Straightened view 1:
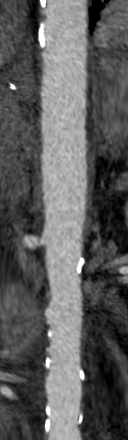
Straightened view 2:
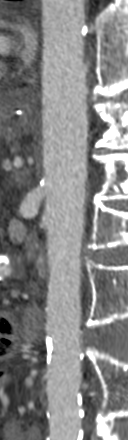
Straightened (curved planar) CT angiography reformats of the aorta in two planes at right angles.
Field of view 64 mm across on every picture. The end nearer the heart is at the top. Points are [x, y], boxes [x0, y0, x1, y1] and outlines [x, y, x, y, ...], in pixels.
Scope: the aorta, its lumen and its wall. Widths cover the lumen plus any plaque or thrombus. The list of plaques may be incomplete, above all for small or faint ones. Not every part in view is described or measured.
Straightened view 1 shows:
Aorta from the descending thoracic part to the abdominal part [38, 0, 86, 439]: not aneurysmal, dissected or narrowed, greatest width here about 22 mm. Calcified plaque: [41, 37]; [43, 0]; [47, 425]; [80, 419]; [81, 262]; [82, 375].
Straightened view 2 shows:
Aorta from the descending thoracic part to the abdominal part [40, 0, 87, 439]: no aneurysm, dissection or stenosis, up to about 22 mm wide on this picture. Calcified plaque: [49, 349]; [80, 437]; [81, 413].
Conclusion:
No aneurysm, dissection or stenosis here. Atherosclerosis, with calcified plaque.